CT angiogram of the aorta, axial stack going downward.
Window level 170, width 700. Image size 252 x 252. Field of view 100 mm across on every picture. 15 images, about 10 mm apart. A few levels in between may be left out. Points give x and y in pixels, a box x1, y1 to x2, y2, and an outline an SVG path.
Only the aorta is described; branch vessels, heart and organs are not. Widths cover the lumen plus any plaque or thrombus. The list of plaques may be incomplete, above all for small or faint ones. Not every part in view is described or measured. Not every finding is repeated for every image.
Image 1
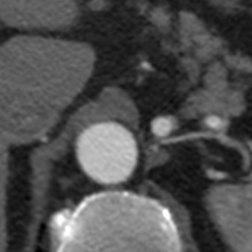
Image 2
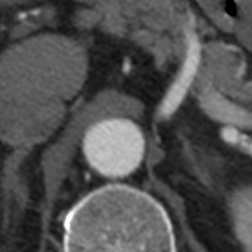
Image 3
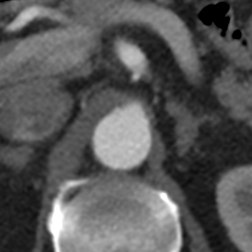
Image 2. Aorta x1=86 y1=121 x2=141 y2=174: not aneurysmal, dissected or narrowed, about 22 mm across.
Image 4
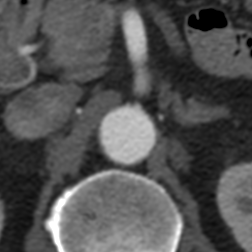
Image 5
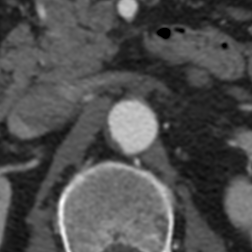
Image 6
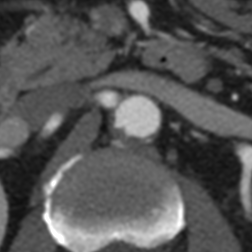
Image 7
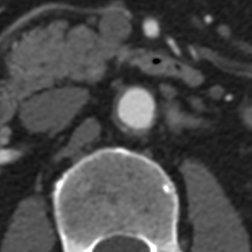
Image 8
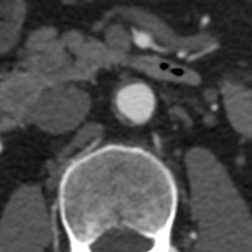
Image 4. Abdominal aorta x1=102 y1=107 x2=153 y2=162: single lumen, without aneurysm or stenosis, about 21 mm across.
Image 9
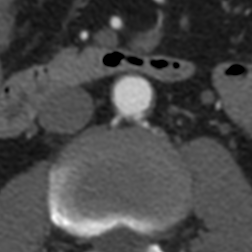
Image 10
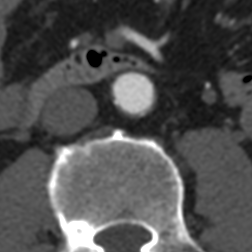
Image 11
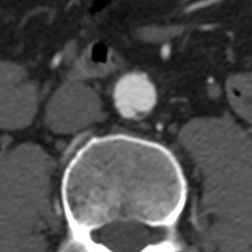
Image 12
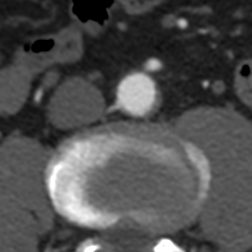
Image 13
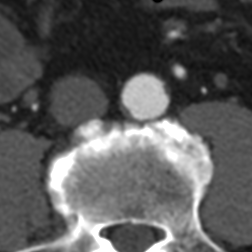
Image 9. Abdominal aorta x1=115 y1=77 x2=149 y2=111: not aneurysmal, dissected or narrowed, 15 x 14 mm.
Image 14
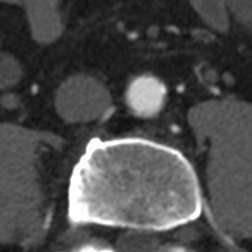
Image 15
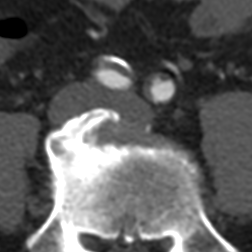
Image 14. Abdominal aorta x1=130 y1=79 x2=161 y2=111: single lumen, without aneurysm or stenosis, measuring 14 by 13 mm.
Conclusion:
No aneurysm, dissection or stenosis on these images. Atherosclerosis, with non-calcified plaque or thrombus.